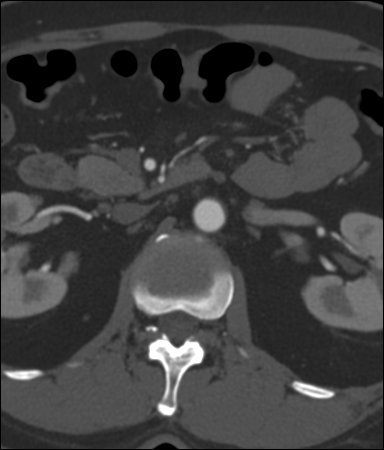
Axial CT angiography image of the abdomen.
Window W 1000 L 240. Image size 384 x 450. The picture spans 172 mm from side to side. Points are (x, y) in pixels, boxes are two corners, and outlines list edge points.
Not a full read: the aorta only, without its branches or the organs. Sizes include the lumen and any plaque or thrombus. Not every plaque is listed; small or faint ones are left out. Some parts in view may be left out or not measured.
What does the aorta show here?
Abdominal aorta (194, 197)-(227, 230): no aneurysm, dissection or stenosis, diameter about 15 mm. Lumen: about 400 HU.